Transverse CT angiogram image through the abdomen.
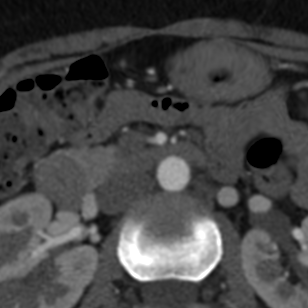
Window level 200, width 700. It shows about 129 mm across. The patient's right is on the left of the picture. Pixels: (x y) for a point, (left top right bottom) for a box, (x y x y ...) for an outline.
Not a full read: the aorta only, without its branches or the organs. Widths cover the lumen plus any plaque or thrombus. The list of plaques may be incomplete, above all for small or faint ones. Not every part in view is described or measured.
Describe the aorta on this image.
[{"segment": "abdominal aorta", "location": "outline (167 158 182 159 187 166 187 182 180 189 166 189 160 183 159 167)", "finding": "normal", "size": "14 x 12 mm"}]